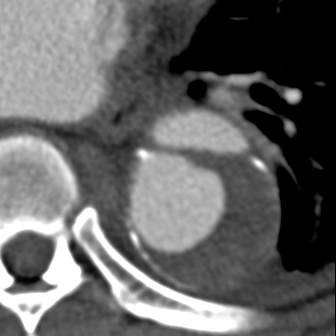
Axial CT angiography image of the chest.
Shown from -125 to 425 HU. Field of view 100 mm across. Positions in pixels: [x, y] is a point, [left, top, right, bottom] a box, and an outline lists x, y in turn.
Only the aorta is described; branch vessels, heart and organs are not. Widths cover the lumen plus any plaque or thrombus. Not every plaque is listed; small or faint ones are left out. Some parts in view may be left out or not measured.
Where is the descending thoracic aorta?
Outline [188, 112, 209, 112, 225, 119, 270, 169, 274, 200, 270, 241, 247, 271, 218, 284, 190, 284, 157, 271, 134, 246, 127, 228, 125, 177, 134, 150, 152, 135, 161, 119].
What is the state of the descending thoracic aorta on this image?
Dissection.
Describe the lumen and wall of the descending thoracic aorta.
True lumen: [196, 130], on the anterior side, about 250 HU. False lumen: [174, 204], on the right side, about 250 HU. Non-calcified plaque or thrombus: [130, 180], on the right side; outline [150, 137, 172, 148, 216, 153, 252, 149, 250, 163, 272, 189, 274, 227, 265, 250, 246, 271, 217, 284, 190, 284, 149, 258, 145, 242, 164, 252, 181, 252, 204, 238, 224, 209, 224, 187, 216, 172, 146, 147], along the left posterior wall. Wall calcification: [258, 163], on the left anterior side.
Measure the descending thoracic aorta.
52 x 45 mm.